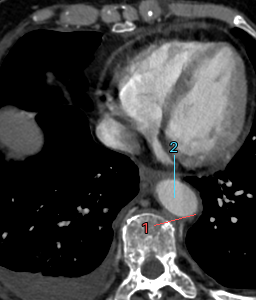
CT angiography of the chest, axial slice.
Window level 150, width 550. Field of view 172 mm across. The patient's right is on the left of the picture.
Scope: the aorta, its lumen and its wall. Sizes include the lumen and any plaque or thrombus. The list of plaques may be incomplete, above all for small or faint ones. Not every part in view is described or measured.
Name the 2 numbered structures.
1. Non-calcified plaque or thrombus in the descending thoracic aorta.
2. Lumen of the descending thoracic aorta.
No aneurysm, dissection or stenosis here. Atherosclerosis, with non-calcified plaque or thrombus.